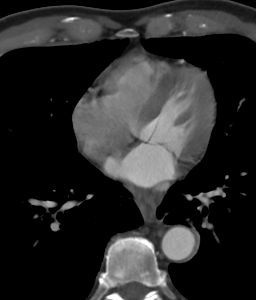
Axial CT angiography image of the chest.
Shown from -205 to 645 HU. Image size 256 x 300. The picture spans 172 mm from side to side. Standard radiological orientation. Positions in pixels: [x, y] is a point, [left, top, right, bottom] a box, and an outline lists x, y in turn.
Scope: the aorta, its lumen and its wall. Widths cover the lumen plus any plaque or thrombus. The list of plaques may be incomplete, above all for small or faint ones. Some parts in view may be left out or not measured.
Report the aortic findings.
Descending thoracic aorta outline [173, 228, 184, 228, 192, 235, 192, 248, 183, 258, 174, 259, 164, 252, 163, 239]: unremarkable, about 21 mm across. Patent lumen: about 340 HU.